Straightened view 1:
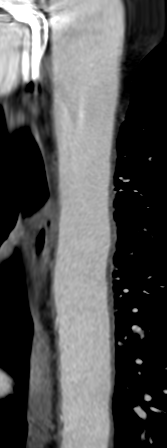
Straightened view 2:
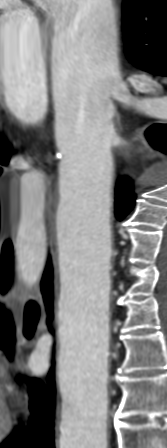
CT angiogram: the aorta straightened along its center line, two perpendicular views.
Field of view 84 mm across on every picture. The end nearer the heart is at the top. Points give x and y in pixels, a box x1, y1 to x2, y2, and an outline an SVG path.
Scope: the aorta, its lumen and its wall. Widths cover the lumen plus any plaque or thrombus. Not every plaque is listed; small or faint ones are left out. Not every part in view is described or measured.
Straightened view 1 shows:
Aorta from the ascending part to the descending thoracic part: outline M51 0H110L122 24L106 187L108 234L115 239L109 262L115 337L106 399L114 415L113 447L56 445L62 374L54 354L60 346L52 315L56 303L49 295L55 294L62 191Z
- finding: single lumen, without aneurysm or stenosis
- size: greatest width here about 34 mm
- non-calcified wall material: outline M107 265L111 267L109 283L112 297L110 301L113 303V316L115 317L111 331L114 335L113 347L110 346L106 309L105 269Z; outline M110 236L115 239V243L111 252V261L107 263Z; outline M110 420L114 423L110 442L113 447H106Z
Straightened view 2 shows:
Aorta from the ascending part to the descending thoracic part: x1=36 y1=0 x2=121 y2=447
- finding: no aneurysm, dissection or stenosis
- size: greatest width here about 32 mm
- non-calcified wall material: (x=58, y=425); (x=111, y=309)
- calcified plaque: (x=59, y=155)
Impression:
No aneurysm, dissection or stenosis here. Atherosclerosis, with calcified plaque and non-calcified plaque or thrombus.